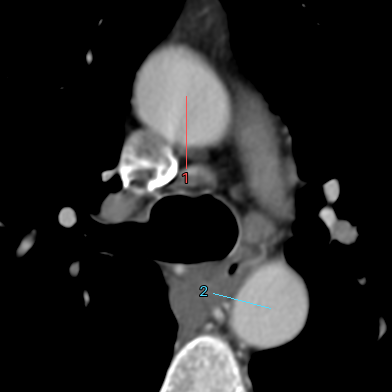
CT angiography of the chest, axial slice.
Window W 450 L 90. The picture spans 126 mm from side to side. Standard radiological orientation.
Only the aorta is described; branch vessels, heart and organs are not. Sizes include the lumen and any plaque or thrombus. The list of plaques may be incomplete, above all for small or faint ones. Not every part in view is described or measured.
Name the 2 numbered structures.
1. Contrast-filled lumen of the ascending aorta.
2. Contrast-filled lumen of the descending thoracic aorta.
No aneurysm, dissection or stenosis here.